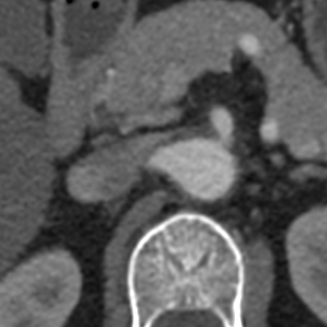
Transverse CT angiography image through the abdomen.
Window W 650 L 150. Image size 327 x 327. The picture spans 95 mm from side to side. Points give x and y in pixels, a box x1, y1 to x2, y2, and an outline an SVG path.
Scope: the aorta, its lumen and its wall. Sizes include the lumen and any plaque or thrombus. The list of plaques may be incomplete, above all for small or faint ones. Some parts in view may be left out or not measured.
FINDINGS
Abdominal aorta x1=158 y1=139 x2=233 y2=198: unremarkable, short axis about 17 mm (oblique cut).
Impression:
Normal aorta here.